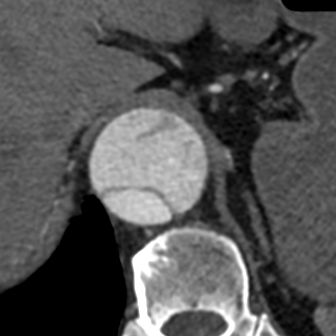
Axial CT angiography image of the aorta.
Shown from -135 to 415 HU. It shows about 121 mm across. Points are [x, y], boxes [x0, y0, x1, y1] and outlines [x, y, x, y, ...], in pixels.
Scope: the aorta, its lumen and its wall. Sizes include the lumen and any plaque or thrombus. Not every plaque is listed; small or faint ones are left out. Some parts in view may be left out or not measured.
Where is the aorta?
[89, 108, 205, 224].
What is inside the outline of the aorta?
True lumen: outline [118, 186, 132, 186, 143, 192, 158, 194, 170, 205, 172, 214, 163, 223, 153, 224, 133, 223, 119, 217, 102, 200, 105, 190], along the posterior wall. False lumen: [160, 161], about 250 HU.
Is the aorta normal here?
Dissected and aneurysmal.
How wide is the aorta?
About 42 mm across.